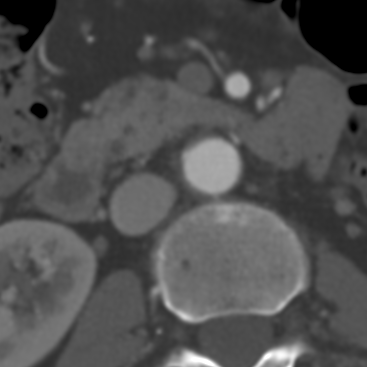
Transverse CT angiography image through the abdomen.
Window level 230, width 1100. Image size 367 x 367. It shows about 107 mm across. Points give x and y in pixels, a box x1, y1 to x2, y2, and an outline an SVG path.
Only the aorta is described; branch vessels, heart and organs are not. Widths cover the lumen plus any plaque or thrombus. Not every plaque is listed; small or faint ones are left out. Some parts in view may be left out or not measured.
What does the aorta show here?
Abdominal aorta: x1=184 y1=138 x2=240 y2=193
- finding: no aneurysm, dissection or stenosis
- size: diameter about 17 mm